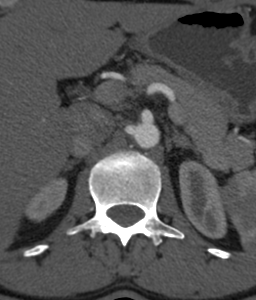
CT angiography of the aorta, axial slice.
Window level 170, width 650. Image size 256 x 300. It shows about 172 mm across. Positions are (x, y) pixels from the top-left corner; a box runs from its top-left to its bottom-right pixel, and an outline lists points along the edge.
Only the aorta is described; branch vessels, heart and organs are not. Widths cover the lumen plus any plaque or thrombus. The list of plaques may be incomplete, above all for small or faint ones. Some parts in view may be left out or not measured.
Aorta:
Aorta (130, 121)-(158, 147): no aneurysm, dissection or stenosis, 20 x 17 mm. Patent lumen: about 260 HU.
Summary:
No aneurysm, dissection or stenosis here.